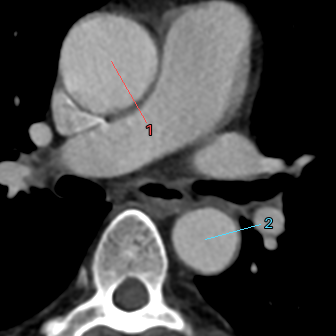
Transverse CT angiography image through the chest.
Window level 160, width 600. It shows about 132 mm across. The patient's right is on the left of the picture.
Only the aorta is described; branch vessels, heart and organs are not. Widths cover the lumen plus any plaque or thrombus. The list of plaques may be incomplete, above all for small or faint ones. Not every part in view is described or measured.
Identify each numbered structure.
1. Contrast-filled lumen of the ascending aorta.
2. Contrast-filled lumen of the descending thoracic aorta.
Borderline calibre of the ascending aorta.